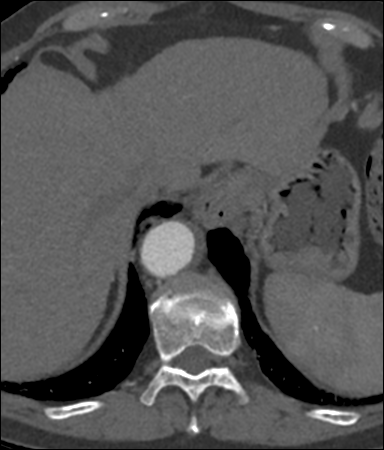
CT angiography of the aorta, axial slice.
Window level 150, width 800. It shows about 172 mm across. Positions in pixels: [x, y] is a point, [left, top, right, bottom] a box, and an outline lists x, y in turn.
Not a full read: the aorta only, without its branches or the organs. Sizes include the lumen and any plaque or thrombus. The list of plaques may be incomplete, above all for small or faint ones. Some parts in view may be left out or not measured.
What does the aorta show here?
Aorta outline [164, 222, 188, 222, 196, 227, 203, 237, 204, 256, 201, 262, 188, 272, 157, 276, 141, 261, 141, 248, 146, 235]: single lumen, without aneurysm or stenosis, about 27 mm across. Non-calcified wall material: [199, 251], on the left side, near 20 HU.